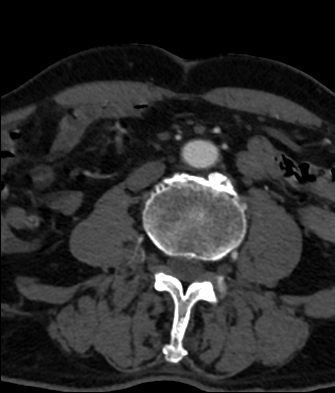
CT angiogram of the abdomen, axial slice.
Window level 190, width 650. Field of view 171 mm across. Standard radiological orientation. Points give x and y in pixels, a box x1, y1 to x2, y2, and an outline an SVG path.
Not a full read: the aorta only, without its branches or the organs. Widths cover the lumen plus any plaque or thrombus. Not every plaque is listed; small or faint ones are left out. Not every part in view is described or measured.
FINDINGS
Abdominal aorta outline M194 140L208 141L218 150V156L214 163L208 167H194L183 158V147Z: no aneurysm, dissection or stenosis, short axis about 14 mm (oblique cut). Patent lumen: near 280 HU.
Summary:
No aneurysm, dissection or stenosis here.